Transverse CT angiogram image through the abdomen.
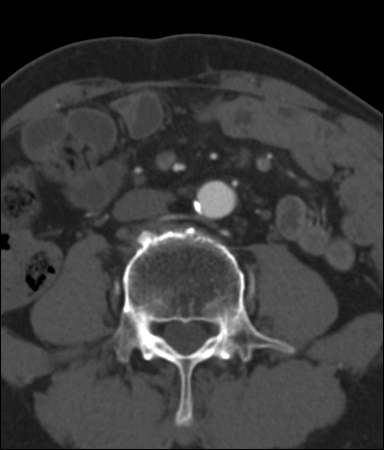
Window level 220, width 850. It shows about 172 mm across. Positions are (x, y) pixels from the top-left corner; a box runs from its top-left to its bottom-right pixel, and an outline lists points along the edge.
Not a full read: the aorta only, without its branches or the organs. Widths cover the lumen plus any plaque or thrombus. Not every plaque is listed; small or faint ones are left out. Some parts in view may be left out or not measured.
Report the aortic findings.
Abdominal aorta (194, 182)-(234, 216): not aneurysmal, dissected or narrowed, measuring 19 by 16 mm. Contrast-filled lumen: about 340 HU. Calcified plaque: (197, 206), along the right wall.